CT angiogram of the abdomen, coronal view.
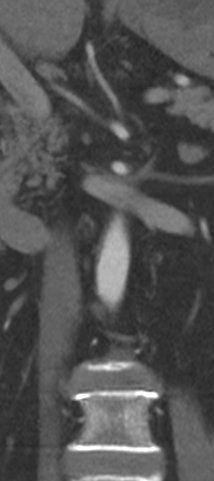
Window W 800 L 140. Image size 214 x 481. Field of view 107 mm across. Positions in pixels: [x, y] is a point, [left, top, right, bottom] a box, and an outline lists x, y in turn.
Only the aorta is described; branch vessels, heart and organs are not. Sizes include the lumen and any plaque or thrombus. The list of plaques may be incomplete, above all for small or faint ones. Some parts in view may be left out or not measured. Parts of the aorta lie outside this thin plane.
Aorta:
Abdominal aorta [98, 220, 129, 299]: single lumen, without aneurysm or stenosis, up to about 14 mm wide on this picture. Non-calcified wall material: [102, 241]; [124, 224].
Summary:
No aneurysm, dissection or stenosis here. Atherosclerosis, with non-calcified plaque or thrombus.